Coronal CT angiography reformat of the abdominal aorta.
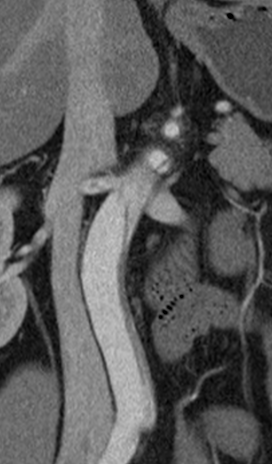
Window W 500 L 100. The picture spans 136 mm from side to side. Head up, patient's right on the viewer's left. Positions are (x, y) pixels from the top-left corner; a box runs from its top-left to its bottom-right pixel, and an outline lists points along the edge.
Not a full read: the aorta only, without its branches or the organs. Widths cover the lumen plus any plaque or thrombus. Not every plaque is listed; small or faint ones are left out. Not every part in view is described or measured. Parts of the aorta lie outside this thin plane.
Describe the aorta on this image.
Abdominal aorta outline (132, 173) (149, 179) (147, 194) (120, 249) (116, 286) (131, 325) (130, 336) (139, 347) (152, 418) (117, 418) (107, 360) (82, 283) (89, 231) (106, 199) (115, 192) (95, 186) (95, 181): dissected, though this cut is not the best view of it, cut off-center by this plane. True lumen: outline (134, 205) (139, 209) (139, 214) (134, 226) (130, 229) (128, 223) (132, 221) (128, 219) (130, 215) (128, 210). False lumen: outline (133, 181) (147, 190) (138, 193) (142, 204) (135, 202) (123, 212) (116, 294) (148, 400) (142, 418) (118, 418) (107, 360) (86, 301) (82, 268) (97, 213) (111, 193) (121, 194) (118, 185); outline (100, 179) (115, 184) (111, 188) (100, 188) (97, 185).